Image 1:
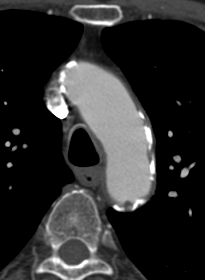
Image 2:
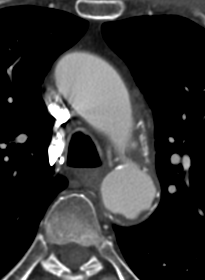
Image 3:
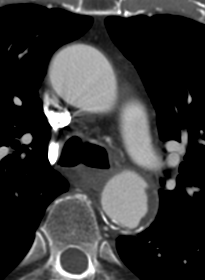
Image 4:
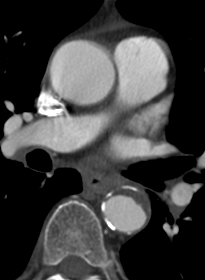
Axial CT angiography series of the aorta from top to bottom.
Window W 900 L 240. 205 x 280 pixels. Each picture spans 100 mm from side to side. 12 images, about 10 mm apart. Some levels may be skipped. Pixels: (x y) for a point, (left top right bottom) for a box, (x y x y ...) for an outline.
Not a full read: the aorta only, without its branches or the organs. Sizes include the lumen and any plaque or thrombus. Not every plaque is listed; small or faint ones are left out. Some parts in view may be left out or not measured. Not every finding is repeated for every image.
Image 4. Ascending aorta (50 42 114 103): single lumen, without aneurysm or stenosis, diameter about 31 mm. Descending thoracic aorta (101 185 149 231): non-enhancing thickening of the wall, about 23 mm across. Lumen: (123 214), taking 60% of the vessel's area. Wall thickening: (140 198), along the left anterior wall. Wall calcification: (103 207), on the right side; (109 194), along the right anterior wall; (110 225), on the right posterior side.
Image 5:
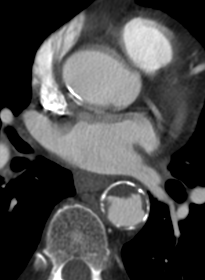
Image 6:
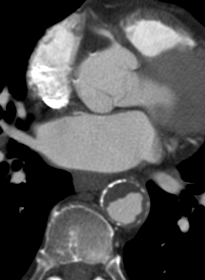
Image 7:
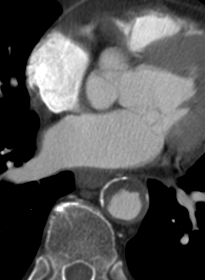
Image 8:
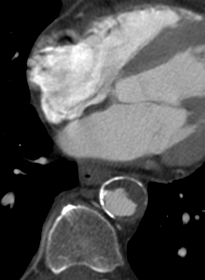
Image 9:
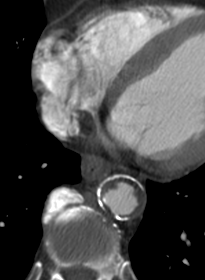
Image 5. Descending thoracic aorta (100 181 149 228): non-enhancing thickening of the wall, about 23 mm across. Lumen: (125 211), on the posterior side, taking 50% of the vessel's area. Wall thickening: (124 192), on the anterior side. Wall calcification: (103 196), on the right anterior side; (140 190), on the left anterior side; (145 217), along the left posterior wall.
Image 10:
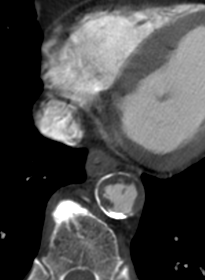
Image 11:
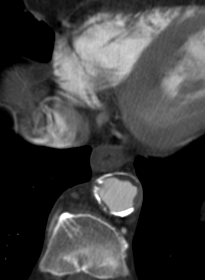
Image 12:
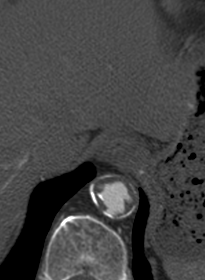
Image 12. Aorta (90 170 136 217): non-enhancing wall thickening beside a narrowed lumen, 24 x 22 mm. Lumen: (114 195), taking 35% of the vessel's area. Wall thickening: (111 179), on the anterior side; (126 203), on the left posterior side.
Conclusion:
Non-enhancing wall thickening of the aortic arch and descending thoracic aorta, seen from images 2 to 12. Calcified and non-calcified wall material.